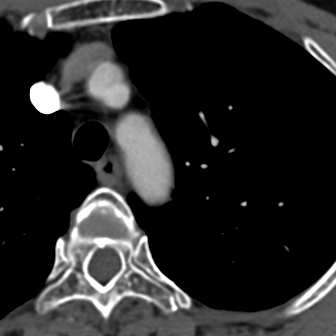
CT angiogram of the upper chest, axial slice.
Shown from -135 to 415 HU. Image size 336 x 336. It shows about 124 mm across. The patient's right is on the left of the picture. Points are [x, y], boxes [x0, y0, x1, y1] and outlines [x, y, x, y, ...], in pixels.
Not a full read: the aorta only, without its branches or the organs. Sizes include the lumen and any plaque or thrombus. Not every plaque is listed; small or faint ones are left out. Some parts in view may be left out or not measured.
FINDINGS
Aortic arch [117, 117, 167, 195]: not aneurysmal, dissected or narrowed, cut off-center by this plane.
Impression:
No aneurysm, dissection or stenosis here.